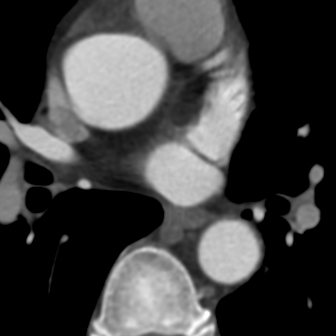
Axial CT angiography image of the chest.
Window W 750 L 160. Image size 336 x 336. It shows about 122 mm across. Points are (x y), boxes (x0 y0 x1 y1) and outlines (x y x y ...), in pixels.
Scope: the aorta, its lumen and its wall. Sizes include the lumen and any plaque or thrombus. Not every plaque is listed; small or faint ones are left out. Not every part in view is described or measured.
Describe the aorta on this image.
Proximal ascending aorta: (64 34 166 127)
- finding: borderline in width, below aneurysm size; no dissection or stenosis
- size: about 36 mm across
Descending thoracic aorta: (200 222 258 281)
- finding: not aneurysmal, dissected or narrowed
- size: diameter about 22 mm
- contrast-filled lumen: about 360 HU